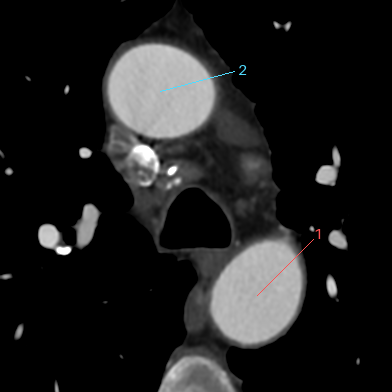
Transverse CT angiography image through the chest.
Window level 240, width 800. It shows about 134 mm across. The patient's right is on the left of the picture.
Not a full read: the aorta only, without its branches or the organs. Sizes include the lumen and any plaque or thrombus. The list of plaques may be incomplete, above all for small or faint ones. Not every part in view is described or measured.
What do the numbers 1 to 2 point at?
1. Patent lumen of the descending aorta.
2. Patent lumen of the ascending aorta.
No aneurysm, dissection or stenosis here.